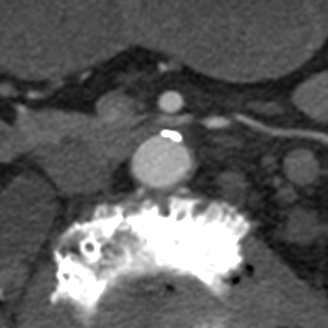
Transverse CT angiography image through the abdomen.
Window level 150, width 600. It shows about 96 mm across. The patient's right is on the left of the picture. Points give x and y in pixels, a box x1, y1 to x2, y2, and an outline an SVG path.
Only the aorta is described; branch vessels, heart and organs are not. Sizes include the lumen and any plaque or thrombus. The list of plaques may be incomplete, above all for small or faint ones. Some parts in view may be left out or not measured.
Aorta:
Abdominal aorta x1=132 y1=128 x2=193 y2=189: no aneurysm, dissection or stenosis, measuring 18 by 18 mm. Lumen: outline M156 134L184 146L191 158L186 175L165 189L144 184L132 172V156L137 148Z. Calcified plaque: (x=174, y=135), along the left anterior wall.
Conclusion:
No aneurysm, dissection or stenosis here. Atherosclerosis, with aortic wall calcification.